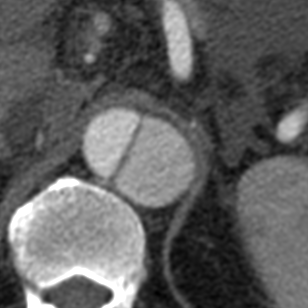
CT angiogram of the aorta, axial slice.
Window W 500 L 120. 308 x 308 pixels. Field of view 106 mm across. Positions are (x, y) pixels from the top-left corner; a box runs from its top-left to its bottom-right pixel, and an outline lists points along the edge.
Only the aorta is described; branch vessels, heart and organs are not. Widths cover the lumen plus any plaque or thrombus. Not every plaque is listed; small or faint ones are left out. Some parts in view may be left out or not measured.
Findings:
Aorta (83, 109)-(195, 205): dissected, with a true and a false lumen, 42 x 30 mm. True lumen: outline (111, 109) (134, 109) (140, 115) (140, 122) (127, 146) (128, 153) (121, 158) (113, 174) (103, 179) (93, 172) (83, 154) (83, 133) (97, 115), on the right anterior side. False lumen: (159, 168), along the left posterior wall, about 160 HU.
Conclusion:
Dissection of the aorta.